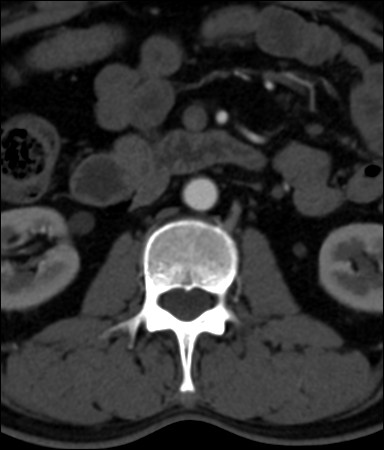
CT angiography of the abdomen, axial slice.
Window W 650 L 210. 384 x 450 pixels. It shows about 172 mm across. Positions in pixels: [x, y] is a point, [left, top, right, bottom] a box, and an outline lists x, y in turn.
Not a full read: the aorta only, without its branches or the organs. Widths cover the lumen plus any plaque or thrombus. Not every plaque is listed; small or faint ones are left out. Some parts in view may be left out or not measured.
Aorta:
Abdominal aorta [185, 180, 215, 209]: unremarkable, measuring 14 by 13 mm. Contrast-filled lumen: about 300 HU.
Impression:
Normal aorta here.